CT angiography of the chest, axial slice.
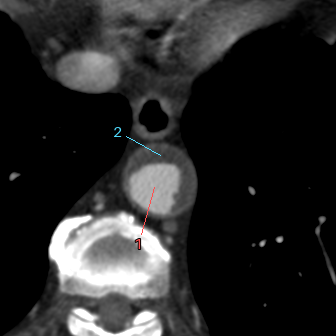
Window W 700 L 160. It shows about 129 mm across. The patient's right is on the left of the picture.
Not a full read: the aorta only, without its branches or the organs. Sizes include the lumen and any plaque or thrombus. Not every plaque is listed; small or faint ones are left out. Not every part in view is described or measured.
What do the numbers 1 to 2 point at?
1. Contrast-filled lumen of the descending thoracic aorta.
2. Wall thickening in the descending thoracic aorta.
Non-enhancing wall thickening of the descending thoracic aorta.